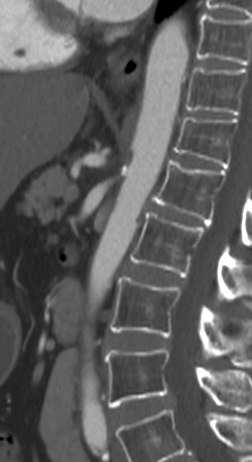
Sagittal CT angiography reformat of the abdominal aorta.
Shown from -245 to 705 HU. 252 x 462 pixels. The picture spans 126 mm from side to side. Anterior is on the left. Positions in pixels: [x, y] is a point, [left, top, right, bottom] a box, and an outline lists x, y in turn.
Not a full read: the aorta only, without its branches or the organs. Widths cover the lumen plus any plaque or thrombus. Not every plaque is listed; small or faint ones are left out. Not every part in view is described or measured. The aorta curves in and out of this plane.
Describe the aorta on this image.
[{"segment": "aorta from the descending thoracic part to the abdominal part", "location": "outline [166, 25, 189, 28, 193, 42, 185, 46, 185, 77, 179, 83, 164, 156, 107, 287, 94, 294, 87, 273, 92, 271, 127, 179, 126, 168, 133, 161, 147, 68, 157, 36, 154, 28]", "finding": "no aneurysm, dissection or stenosis", "size": "greatest width here about 18 mm", "non-calcified wall material": "[158, 31]; [186, 35]"},
{"segment": "abdominal aorta", "location": "outline [88, 382, 93, 383, 93, 399, 100, 409, 103, 422, 85, 434, 84, 406]", "finding": "no aneurysm, dissection or stenosis", "size": "cut off-center by this plane"}]